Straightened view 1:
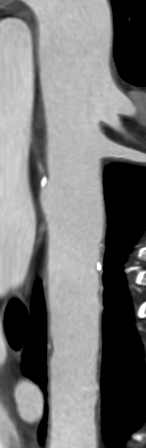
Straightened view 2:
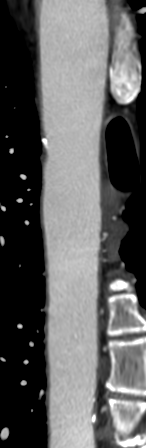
CT angiography: the aorta straightened along its center line, two perpendicular views.
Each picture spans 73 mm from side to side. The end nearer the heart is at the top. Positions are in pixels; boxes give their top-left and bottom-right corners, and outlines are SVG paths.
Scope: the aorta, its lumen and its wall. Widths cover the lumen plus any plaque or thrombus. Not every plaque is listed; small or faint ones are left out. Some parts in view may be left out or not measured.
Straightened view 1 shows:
Aorta from the ascending part to the descending thoracic part outline M25 0H104L108 10L106 63L116 90L96 122L99 133L106 137L96 161L101 206L96 245L101 267L95 273L99 363L92 410L94 447H51L50 236L41 197V177L43 173L51 177L50 135L39 18Z: not aneurysmal, dissected or narrowed, greatest width here about 34 mm. Calcified plaque: (x=43, y=182); (x=99, y=267).
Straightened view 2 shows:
Aorta from the ascending part to the descending thoracic part outline M43 0H101L105 13L107 53L96 157L100 219L94 299L97 385L91 411L97 420L91 426L93 447H51V289L44 217L50 157L42 142L47 135L41 60Z: not aneurysmal, dissected or narrowed, greatest width here about 32 mm. Calcified plaque: (x=44, y=140); (x=93, y=418).
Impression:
No aneurysm, dissection or stenosis here. Atherosclerosis, with aortic wall calcification.